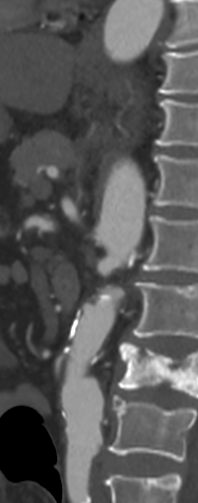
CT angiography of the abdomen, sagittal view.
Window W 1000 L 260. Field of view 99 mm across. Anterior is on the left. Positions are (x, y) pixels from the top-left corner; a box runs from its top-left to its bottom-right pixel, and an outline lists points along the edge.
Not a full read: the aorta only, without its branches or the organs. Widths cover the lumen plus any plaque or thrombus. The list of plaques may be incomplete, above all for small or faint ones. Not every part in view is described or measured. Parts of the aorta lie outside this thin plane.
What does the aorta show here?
Descending aorta (104, 0)-(162, 60): single lumen, without aneurysm or stenosis, greatest width here about 24 mm.
Abdominal aorta (89, 162)-(144, 269): not aneurysmal, dissected or narrowed, up to about 22 mm wide on this picture. Wall calcification: (130, 262).
Abdominal aorta outline (101, 288) (119, 288) (123, 293) (100, 348) (105, 351) (83, 374) (94, 378) (102, 395) (102, 444) (90, 462) (67, 462) (63, 434) (67, 426) (59, 419) (70, 359) (64, 348) (73, 344) (69, 334) (76, 316): not aneurysmal, dissected or narrowed, greatest width here about 20 mm. Wall calcification: (67, 349); (73, 330).
Right iliac artery (67, 463)-(90, 501): single lumen, without aneurysm or stenosis.